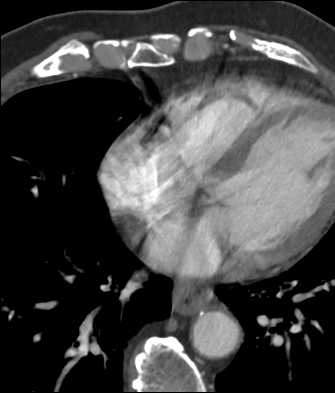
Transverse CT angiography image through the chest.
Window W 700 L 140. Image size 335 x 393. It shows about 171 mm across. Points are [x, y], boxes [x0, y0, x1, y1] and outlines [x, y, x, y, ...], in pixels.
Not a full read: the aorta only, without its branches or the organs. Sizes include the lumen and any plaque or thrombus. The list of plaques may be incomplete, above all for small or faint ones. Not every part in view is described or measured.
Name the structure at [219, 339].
Lumen of the descending aorta.
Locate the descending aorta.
Outline [212, 310, 221, 310, 230, 314, 237, 321, 241, 330, 239, 347, 230, 357, 221, 361, 211, 361, 202, 357, 195, 350, 191, 341, 191, 330, 199, 315].
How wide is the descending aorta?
Measuring 27 by 26 mm.
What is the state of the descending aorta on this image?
Not aneurysmal, dissected or narrowed.
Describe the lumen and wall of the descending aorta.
Lumen: outline [219, 312, 235, 325, 236, 338, 231, 349, 225, 353, 206, 354, 200, 351, 199, 346, 195, 344, 194, 329, 204, 316, 208, 316, 208, 313, 212, 315], about 260 HU. Non-calcified wall material: outline [225, 312, 230, 314, 240, 326, 240, 345, 230, 357, 221, 361, 211, 361, 199, 353, 211, 356, 223, 355, 232, 349, 237, 338, 236, 325, 224, 315], along the left posterior wall. Calcified plaque: [201, 313], on the right anterior side.